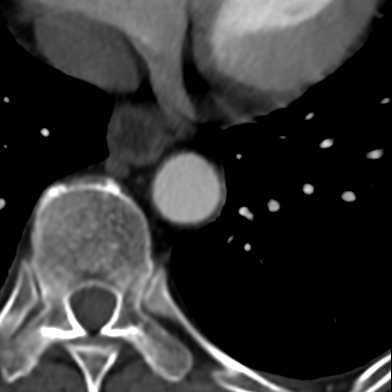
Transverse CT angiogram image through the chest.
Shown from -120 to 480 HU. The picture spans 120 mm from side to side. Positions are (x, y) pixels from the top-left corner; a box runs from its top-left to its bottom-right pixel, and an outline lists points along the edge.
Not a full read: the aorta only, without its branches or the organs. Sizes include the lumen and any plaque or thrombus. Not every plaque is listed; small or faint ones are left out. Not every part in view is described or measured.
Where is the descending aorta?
(155, 156)-(218, 219).
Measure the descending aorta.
20 x 19 mm.
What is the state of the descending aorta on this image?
Single lumen, without aneurysm or stenosis.
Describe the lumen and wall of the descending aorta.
Patent lumen: about 260 HU.